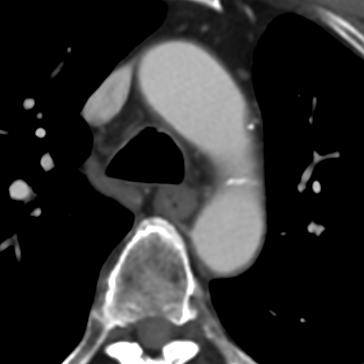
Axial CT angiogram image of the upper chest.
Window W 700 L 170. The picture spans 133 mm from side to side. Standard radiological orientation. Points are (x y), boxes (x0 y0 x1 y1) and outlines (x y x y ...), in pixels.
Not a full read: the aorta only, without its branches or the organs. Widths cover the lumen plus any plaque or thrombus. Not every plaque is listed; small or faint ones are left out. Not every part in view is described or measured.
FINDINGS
Aortic arch outline (169 42 185 42 209 55 237 88 250 122 246 158 261 213 261 233 251 256 231 270 212 268 192 239 192 229 225 188 229 173 176 129 148 101 141 87 143 57): not aneurysmal, dissected or narrowed, seen along its length, about 28 mm in width.
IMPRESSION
No aneurysm, dissection or stenosis here.